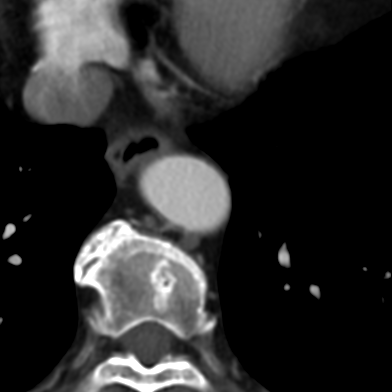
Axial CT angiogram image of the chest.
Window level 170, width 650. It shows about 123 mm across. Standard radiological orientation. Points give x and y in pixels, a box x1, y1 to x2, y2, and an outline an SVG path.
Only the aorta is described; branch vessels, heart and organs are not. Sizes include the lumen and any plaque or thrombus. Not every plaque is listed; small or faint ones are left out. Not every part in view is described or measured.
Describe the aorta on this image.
Descending thoracic aorta x1=145 y1=158 x2=225 y2=229: no aneurysm, dissection or stenosis, about 20 mm wide, cut at a slant.